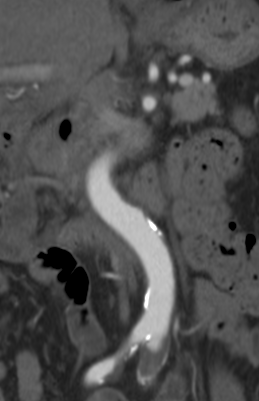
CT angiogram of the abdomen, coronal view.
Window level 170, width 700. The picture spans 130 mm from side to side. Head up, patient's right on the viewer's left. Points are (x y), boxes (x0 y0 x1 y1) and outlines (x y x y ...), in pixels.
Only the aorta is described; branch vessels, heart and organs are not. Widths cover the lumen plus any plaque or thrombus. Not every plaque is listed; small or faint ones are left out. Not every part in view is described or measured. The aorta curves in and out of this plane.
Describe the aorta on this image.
Abdominal aorta outline (101 157 109 158 109 179 122 201 142 210 164 238 162 241 173 270 173 302 167 327 169 344 162 353 168 356 166 359 139 354 142 345 130 341 134 327 144 314 147 275 134 248 104 221 91 202 88 173): no aneurysm, dissection or stenosis, up to about 16 mm wide on this picture. Non-calcified plaque or thrombus: outline (166 333 169 334 169 344 167 350 162 353 163 358 140 353 145 345 150 350 157 350), near 60 HU. Calcified plaque: (147 297); (148 337); (153 226).